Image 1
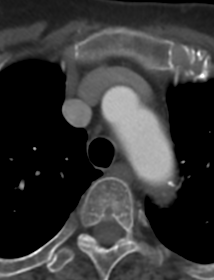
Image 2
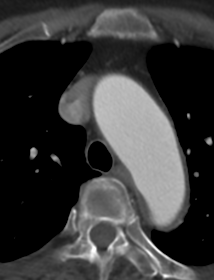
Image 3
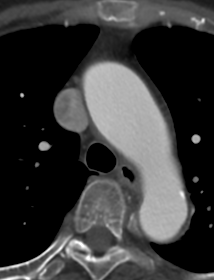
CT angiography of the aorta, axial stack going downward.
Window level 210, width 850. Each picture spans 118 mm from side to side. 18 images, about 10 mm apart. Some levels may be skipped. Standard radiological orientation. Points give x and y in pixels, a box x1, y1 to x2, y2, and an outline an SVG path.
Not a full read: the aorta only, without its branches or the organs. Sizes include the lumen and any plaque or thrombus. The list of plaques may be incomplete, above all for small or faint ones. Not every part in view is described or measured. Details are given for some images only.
Image 3. Aortic arch outline M101 63L119 64L134 73L151 96L165 124L171 162L176 170L178 180L186 189V216L177 231L169 238L155 239L143 229L139 219V211L144 200L141 169L99 131L88 109L84 88L85 75L88 69Z: single lumen, without aneurysm or stenosis, cut lengthwise, about 34 mm wide.
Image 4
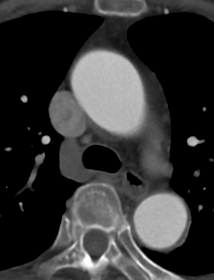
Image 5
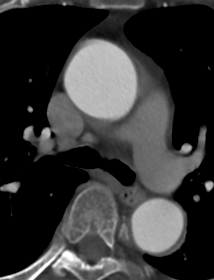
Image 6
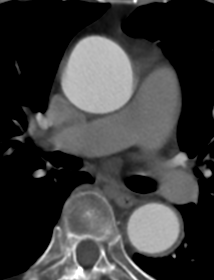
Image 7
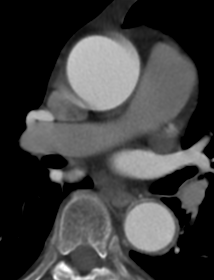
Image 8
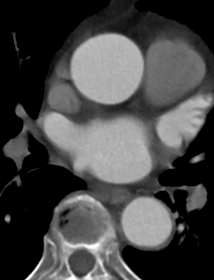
Image 8. Ascending aorta outline M105 34L125 37L137 47L142 58V74L135 90L123 100L114 103L99 102L89 98L79 90L71 76V61L76 50L90 37Z: borderline calibre; not dissected or narrowed, about 39 mm across. Descending aorta outline M138 198L153 199L168 213L170 231L158 244H137L125 234L122 227V214L126 207Z: no aneurysm, dissection or stenosis, 28 x 26 mm.
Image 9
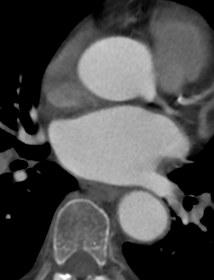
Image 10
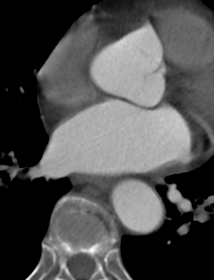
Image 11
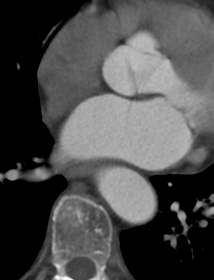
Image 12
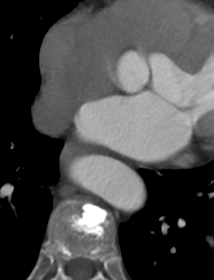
Image 10. Proximal ascending aorta outline M144 26H149L154 31L160 43L161 61L164 67V90L159 101L153 106H142L124 96L104 90L94 81L91 75V66L94 59L105 48Z: no aneurysm, dissection or stenosis, about 33 mm wide, cut at a slant. Descending aorta outline M128 181L143 183L159 200L160 219L149 231H136L127 227L115 210L114 190L120 184Z: single lumen, without aneurysm or stenosis, short axis about 24 mm (oblique cut).
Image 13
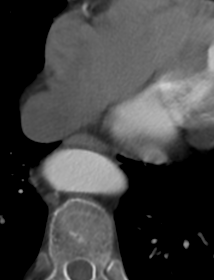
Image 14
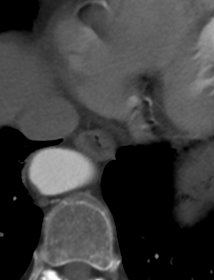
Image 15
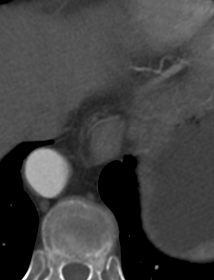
Image 15. Aorta outline M40 149L55 152L66 164L63 185L56 194H41L29 182L26 175V162L33 152Z: single lumen, without aneurysm or stenosis, 26 x 22 mm.
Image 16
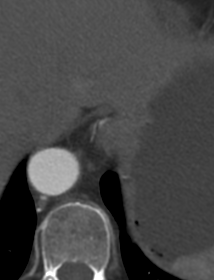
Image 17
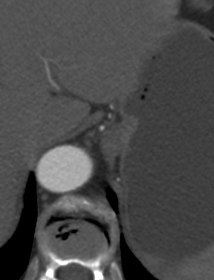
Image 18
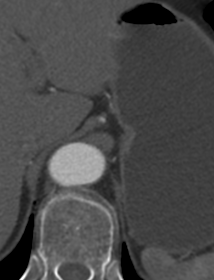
Image 16. Aorta outline M46 149L65 150L74 158L78 166L75 180L61 193H44L37 189L30 180L29 164L31 159L38 152Z: single lumen, without aneurysm or stenosis, diameter about 26 mm.
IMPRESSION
Mild dilatation of the ascending aorta, seen from images 5 to 7. No dissection or stenosis on these images. Atherosclerosis, with non-calcified plaque or thrombus.